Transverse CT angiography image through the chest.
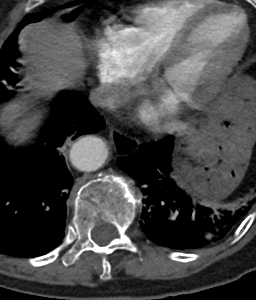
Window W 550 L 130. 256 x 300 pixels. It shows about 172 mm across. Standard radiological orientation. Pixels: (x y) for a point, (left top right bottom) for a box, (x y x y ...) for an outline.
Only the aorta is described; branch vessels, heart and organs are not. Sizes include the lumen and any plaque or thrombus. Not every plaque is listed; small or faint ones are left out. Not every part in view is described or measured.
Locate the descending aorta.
(69 136 111 171).
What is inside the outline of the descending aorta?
Contrast-filled lumen: about 230 HU.
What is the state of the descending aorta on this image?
No aneurysm, dissection or stenosis.
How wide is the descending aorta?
29 x 24 mm.